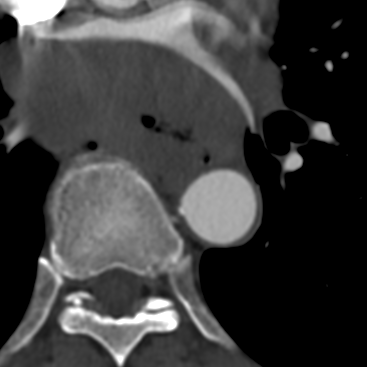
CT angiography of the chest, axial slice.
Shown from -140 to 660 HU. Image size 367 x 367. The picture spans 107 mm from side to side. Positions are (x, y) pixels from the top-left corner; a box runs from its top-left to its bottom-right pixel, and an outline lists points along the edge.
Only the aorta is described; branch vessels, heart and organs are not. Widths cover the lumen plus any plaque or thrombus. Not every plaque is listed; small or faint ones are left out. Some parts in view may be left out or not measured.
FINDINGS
Descending aorta (179, 170)-(261, 243): single lumen, without aneurysm or stenosis, measuring 24 by 22 mm.
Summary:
No aneurysm, dissection or stenosis here.